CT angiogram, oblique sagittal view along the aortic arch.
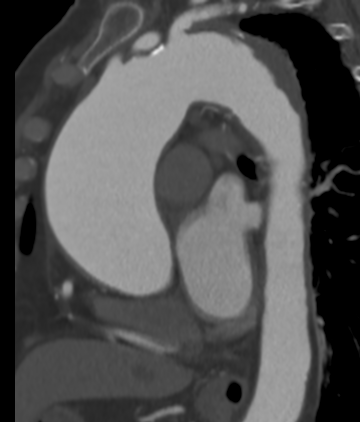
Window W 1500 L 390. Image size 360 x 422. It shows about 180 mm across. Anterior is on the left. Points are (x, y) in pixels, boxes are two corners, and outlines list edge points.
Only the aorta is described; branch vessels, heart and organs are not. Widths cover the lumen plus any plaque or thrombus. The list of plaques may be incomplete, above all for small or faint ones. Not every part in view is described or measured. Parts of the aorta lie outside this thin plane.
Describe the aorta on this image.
Aorta from the ascending part to the descending thoracic part outline (203, 19) (226, 19) (284, 52) (311, 147) (308, 187) (272, 188) (272, 163) (238, 117) (224, 105) (191, 103) (154, 173) (171, 260) (73, 260) (56, 239) (45, 205) (45, 172) (58, 134) (109, 61) (130, 56) (133, 44) (165, 44) (172, 24): aneurysmal dilatation, greatest width here about 55 mm. Non-calcified wall material: (223, 26); (272, 59); (306, 176). Wall calcification: (155, 52).
Aorta from the descending thoracic part to the diaphragm (240, 189)-(311, 421): not aneurysmal, dissected or narrowed, up to about 26 mm wide on this picture. Non-calcified wall material: (307, 269), near 50 HU.